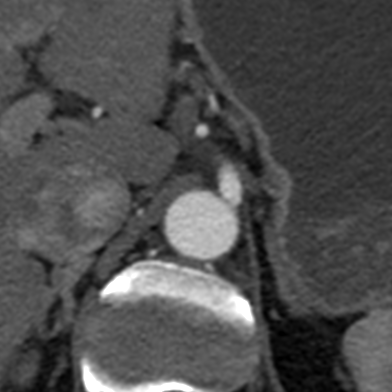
Axial CT angiogram image of the aorta.
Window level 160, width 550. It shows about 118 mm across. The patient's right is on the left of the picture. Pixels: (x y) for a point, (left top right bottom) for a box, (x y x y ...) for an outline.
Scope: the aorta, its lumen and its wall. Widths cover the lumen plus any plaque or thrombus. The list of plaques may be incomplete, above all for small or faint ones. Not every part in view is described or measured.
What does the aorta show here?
Aorta: (166 191 236 259)
- finding: normal
- size: about 22 mm across